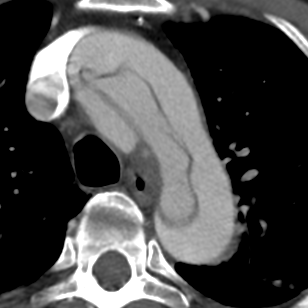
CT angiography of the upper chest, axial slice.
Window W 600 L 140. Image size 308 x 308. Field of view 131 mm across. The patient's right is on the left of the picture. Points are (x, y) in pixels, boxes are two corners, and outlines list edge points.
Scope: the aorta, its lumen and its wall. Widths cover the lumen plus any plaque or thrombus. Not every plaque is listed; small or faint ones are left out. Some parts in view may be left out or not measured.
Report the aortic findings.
Aortic arch: outline (84, 32) (119, 33) (148, 43) (179, 71) (190, 88) (199, 123) (220, 162) (232, 200) (229, 240) (207, 262) (178, 260) (164, 247) (155, 227) (163, 189) (139, 169) (131, 153) (98, 129) (70, 89) (68, 55)
- finding: dissected and aneurysmal
- size: cut lengthwise, about 42 mm wide
- true lumen: outline (127, 69) (149, 88) (157, 112) (171, 129) (165, 134) (187, 156) (184, 172) (193, 210) (182, 218) (175, 220) (163, 212) (163, 171) (152, 144) (139, 125) (106, 92) (95, 87) (95, 79) (114, 77)
- false lumen: outline (83, 72) (89, 72) (94, 77) (92, 91) (108, 104) (135, 134) (135, 142) (130, 150) (122, 150) (103, 134) (76, 96) (78, 90) (89, 87) (90, 80); (208, 231)
- non-calcified wall material: outline (141, 134) (151, 144) (160, 162) (163, 183) (148, 178) (136, 163) (134, 145)